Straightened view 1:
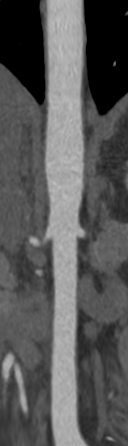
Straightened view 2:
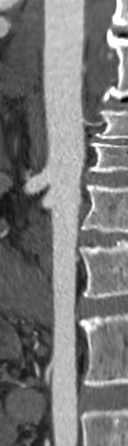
Straightened (curved planar) CT angiography reformats of the aorta in two planes at right angles.
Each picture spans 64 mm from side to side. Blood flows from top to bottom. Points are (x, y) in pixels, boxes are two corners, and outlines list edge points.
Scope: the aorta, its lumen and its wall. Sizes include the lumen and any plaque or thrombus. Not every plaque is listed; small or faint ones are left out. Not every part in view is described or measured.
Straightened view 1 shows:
Aorta from the descending thoracic part to the abdominal part (45, 0)-(86, 445): no aneurysm, dissection or stenosis, greatest width here about 20 mm.
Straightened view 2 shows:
Aorta from the descending thoracic part to the abdominal part (42, 0)-(85, 445): no aneurysm, dissection or stenosis, up to about 20 mm wide on this picture.
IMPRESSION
No aneurysm, dissection or stenosis here.